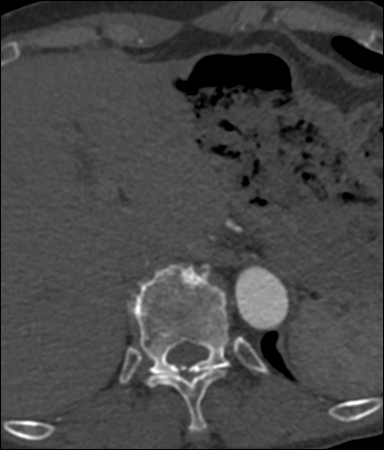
Transverse CT angiogram image through the aorta.
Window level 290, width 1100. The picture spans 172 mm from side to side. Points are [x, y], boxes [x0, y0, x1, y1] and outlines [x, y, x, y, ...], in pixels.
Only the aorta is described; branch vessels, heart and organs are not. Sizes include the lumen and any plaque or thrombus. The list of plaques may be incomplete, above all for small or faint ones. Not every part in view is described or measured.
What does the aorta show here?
Aorta: [236, 267, 287, 329]
- finding: no aneurysm, dissection or stenosis
- size: short axis about 22 mm (oblique cut)